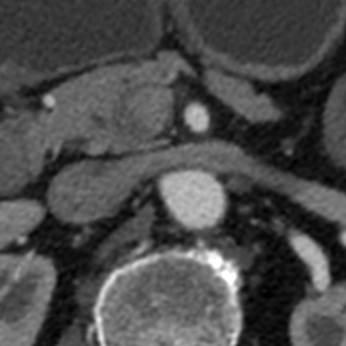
Transverse CT angiogram image through the aorta.
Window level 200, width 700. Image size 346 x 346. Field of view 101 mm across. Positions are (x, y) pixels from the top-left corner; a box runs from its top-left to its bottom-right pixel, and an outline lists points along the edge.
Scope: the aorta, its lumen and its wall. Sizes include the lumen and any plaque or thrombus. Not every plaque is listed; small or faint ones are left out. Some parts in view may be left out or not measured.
Aorta:
Aorta (163, 172)-(222, 224): no aneurysm, dissection or stenosis, 18 x 15 mm.
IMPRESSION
No aneurysm, dissection or stenosis here.